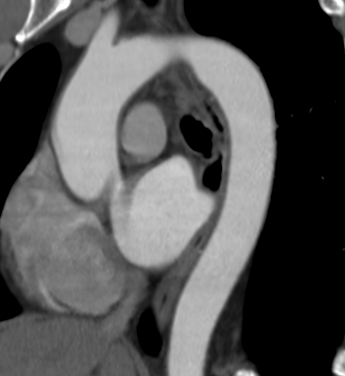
Oblique sagittal (candy-cane) CT angiogram reformat of the thoracic aorta.
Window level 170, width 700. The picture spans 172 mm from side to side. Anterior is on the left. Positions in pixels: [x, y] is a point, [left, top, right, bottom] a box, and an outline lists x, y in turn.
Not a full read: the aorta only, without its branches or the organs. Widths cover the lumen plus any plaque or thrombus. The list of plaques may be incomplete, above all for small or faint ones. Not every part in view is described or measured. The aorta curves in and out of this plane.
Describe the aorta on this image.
Aorta from the ascending part to the descending thoracic part outline [144, 36, 202, 38, 232, 48, 258, 73, 271, 111, 273, 159, 265, 206, 209, 333, 201, 375, 169, 375, 169, 354, 180, 298, 226, 199, 231, 132, 213, 91, 185, 57, 175, 55, 120, 107, 114, 160, 82, 160, 56, 152, 53, 142, 61, 100, 89, 46]: single lumen, without aneurysm or stenosis, up to about 30 mm wide on this picture.